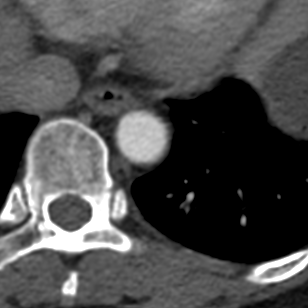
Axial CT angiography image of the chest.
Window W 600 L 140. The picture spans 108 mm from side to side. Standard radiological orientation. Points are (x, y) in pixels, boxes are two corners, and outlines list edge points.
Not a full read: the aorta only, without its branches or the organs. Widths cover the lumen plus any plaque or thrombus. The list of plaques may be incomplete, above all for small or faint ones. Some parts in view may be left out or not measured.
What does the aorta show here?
[{"segment": "descending thoracic aorta", "location": "(118, 113)-(165, 161)", "finding": "normal", "size": "about 17 mm across"}]